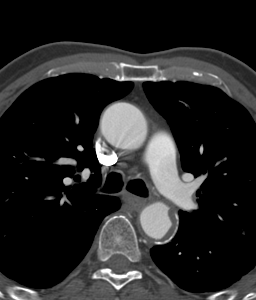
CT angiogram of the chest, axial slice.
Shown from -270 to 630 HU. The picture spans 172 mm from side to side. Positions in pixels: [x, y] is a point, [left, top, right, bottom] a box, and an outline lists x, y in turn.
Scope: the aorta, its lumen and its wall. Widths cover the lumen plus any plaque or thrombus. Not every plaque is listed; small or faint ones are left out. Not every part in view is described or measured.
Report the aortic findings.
Ascending aorta: [101, 103, 146, 147]
- finding: not aneurysmal, dissected or narrowed
- size: diameter about 31 mm
Descending thoracic aorta: [140, 203, 180, 244]
- finding: non-enhancing wall thickening beside the lumen
- size: diameter about 28 mm
- lumen: outline [155, 203, 162, 203, 168, 208, 166, 213, 171, 223, 160, 238, 147, 234, 140, 220, 142, 211], on the right anterior side, taking 65% of the vessel's area
- wall thickening: outline [145, 233, 155, 238, 153, 243, 145, 239], on the right posterior side; outline [169, 205, 175, 206, 178, 210, 174, 213, 176, 227, 172, 234, 163, 240, 161, 238, 172, 224, 167, 213], on the left side